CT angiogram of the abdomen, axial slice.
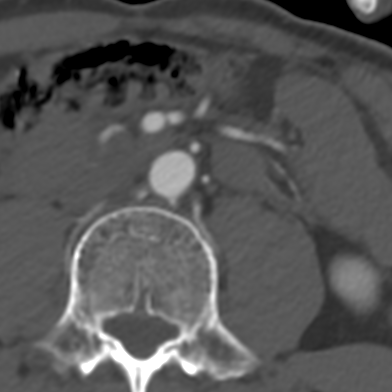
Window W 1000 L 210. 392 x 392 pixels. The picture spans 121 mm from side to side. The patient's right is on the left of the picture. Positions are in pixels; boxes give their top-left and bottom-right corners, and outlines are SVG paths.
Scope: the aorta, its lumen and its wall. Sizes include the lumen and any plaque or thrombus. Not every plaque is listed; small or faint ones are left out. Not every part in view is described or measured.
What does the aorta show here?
[{"segment": "abdominal aorta", "location": "outline M165 153H185L194 164L190 184L176 198L158 193L149 181L154 162Z", "finding": "unremarkable", "size": "measuring 15 by 13 mm"}]